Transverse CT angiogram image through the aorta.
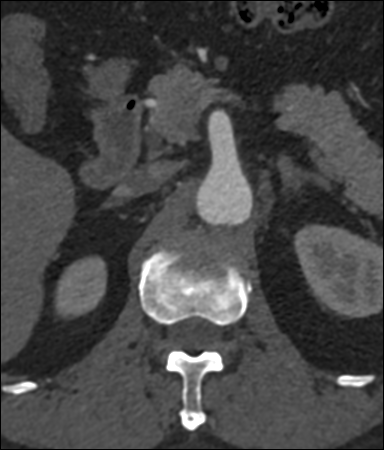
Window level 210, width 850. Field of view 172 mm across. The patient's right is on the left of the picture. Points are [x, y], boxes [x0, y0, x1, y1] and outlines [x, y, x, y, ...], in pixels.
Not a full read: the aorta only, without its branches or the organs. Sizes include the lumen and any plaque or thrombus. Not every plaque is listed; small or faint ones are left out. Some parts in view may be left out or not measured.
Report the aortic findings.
Aorta outline [226, 164, 235, 164, 239, 168, 251, 197, 248, 215, 241, 222, 213, 222, 200, 214, 198, 194, 201, 186, 214, 167]: mildly dilated, diameter about 26 mm.